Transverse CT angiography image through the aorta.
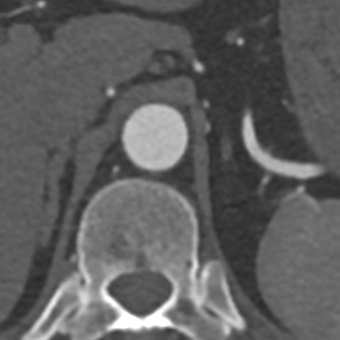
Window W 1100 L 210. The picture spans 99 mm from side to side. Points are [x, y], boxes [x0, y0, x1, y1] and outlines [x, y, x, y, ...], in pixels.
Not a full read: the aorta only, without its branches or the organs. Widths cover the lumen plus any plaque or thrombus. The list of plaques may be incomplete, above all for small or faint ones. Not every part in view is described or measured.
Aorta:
Aorta [122, 103, 188, 171]: unremarkable, 20 x 20 mm.
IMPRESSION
Normal aorta here.